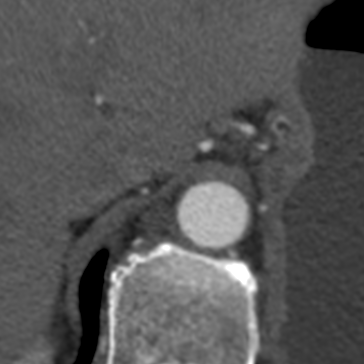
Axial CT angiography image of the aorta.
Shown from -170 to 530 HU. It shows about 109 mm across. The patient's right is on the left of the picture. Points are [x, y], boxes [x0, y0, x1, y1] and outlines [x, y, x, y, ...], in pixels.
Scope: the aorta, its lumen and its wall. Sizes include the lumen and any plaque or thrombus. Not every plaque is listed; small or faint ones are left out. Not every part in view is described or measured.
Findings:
Aorta [179, 184, 245, 246]: single lumen, without aneurysm or stenosis, 20 x 19 mm.
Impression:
No aneurysm, dissection or stenosis here.